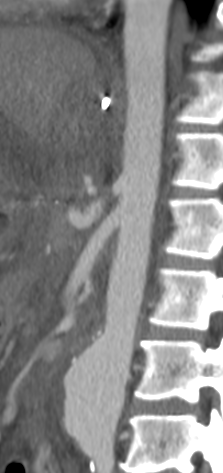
CT angiography of the abdomen, sagittal view.
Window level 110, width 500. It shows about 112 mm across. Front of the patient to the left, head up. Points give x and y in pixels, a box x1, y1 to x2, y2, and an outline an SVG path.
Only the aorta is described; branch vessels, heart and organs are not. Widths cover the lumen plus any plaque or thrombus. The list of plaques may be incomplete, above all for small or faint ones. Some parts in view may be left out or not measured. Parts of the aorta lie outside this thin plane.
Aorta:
Aorta from the descending thoracic part to the abdominal part outline M126 0H169L171 4L166 9L170 13L165 19L169 21V27L164 32L166 42L163 44L158 191L151 212L149 249L133 342L104 332L111 271L118 249L120 228L116 218L129 112L126 44L122 42L126 37Z: single lumen, without aneurysm or stenosis, up to about 20 mm wide on this picture.
Abdominal aorta x1=64 y1=331 x2=133 y2=452: aneurysmal, up to about 29 mm wide on this picture.
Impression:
Aneurysm of the abdominal aorta.